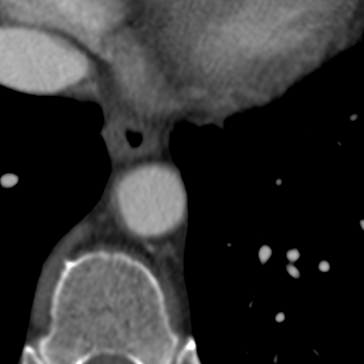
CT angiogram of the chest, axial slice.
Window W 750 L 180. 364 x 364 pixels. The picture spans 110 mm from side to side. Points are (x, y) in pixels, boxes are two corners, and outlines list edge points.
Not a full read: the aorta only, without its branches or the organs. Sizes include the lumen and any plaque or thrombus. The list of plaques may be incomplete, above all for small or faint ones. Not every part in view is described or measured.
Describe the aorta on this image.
Descending aorta (118, 168)-(184, 238): single lumen, without aneurysm or stenosis, diameter about 21 mm.